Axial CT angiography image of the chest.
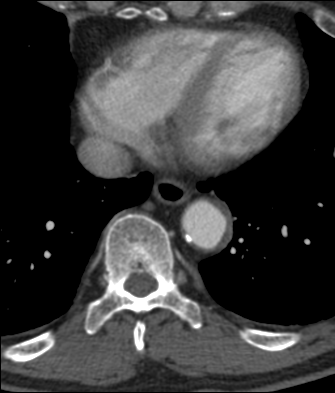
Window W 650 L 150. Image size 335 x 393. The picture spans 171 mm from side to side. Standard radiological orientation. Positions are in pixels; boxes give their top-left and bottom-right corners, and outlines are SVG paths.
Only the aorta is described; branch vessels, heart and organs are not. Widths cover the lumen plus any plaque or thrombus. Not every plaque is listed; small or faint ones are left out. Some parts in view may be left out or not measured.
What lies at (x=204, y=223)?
Lumen of the descending thoracic aorta.
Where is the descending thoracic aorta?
x1=181 y1=197 x2=233 y2=252.
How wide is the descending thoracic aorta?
Diameter about 28 mm.
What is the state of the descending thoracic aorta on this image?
Not aneurysmal, dissected or narrowed.
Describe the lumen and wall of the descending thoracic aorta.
Lumen: outline M198 202L211 204L220 212L226 222L219 240L210 248L194 243L193 238L183 226V217L186 211Z. Non-calcified wall material: (x=227, y=234), along the left wall, about 40 HU. Calcified plaque: (x=188, y=238), along the right posterior wall.